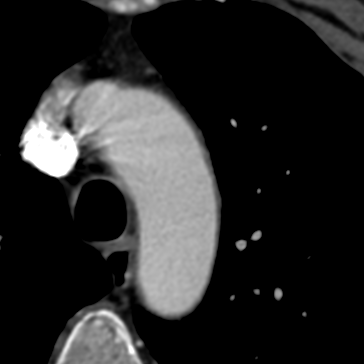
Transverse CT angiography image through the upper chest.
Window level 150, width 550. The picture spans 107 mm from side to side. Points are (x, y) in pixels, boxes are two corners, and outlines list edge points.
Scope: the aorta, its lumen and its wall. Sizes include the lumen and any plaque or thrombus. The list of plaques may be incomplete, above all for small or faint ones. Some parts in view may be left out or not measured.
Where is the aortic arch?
Outline (104, 84) (113, 84) (120, 91) (143, 91) (161, 97) (191, 130) (212, 180) (212, 257) (198, 296) (177, 313) (163, 313) (147, 301) (140, 283) (140, 210) (115, 164) (87, 130) (96, 92).
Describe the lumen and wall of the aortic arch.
Lumen: near 250 HU.
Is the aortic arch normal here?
Single lumen, without aneurysm or stenosis.
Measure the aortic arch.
Seen along its length, about 24 mm in width.